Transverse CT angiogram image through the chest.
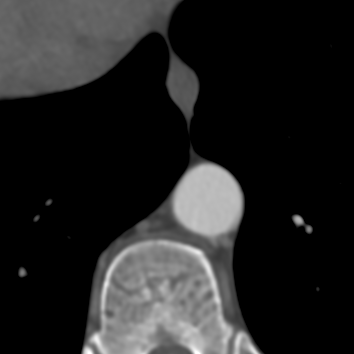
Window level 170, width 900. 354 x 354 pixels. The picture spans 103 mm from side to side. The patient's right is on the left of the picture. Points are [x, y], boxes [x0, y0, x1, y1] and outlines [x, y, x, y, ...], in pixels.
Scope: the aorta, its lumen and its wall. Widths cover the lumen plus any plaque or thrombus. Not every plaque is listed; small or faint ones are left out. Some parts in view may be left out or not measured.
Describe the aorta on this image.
Descending thoracic aorta outline [201, 164, 222, 169, 239, 188, 239, 218, 225, 232, 194, 232, 173, 211, 175, 190]: no aneurysm, dissection or stenosis, about 20 mm across. Patent lumen: near 380 HU.